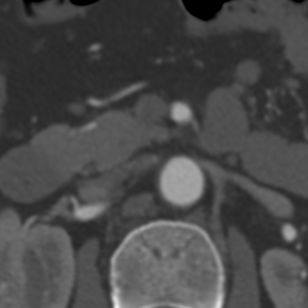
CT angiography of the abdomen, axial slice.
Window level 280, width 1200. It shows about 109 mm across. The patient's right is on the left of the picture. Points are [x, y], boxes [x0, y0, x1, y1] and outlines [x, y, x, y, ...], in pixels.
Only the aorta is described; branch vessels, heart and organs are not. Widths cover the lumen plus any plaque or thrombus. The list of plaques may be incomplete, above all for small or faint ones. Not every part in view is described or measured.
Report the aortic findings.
Abdominal aorta [161, 158, 202, 204]: no aneurysm, dissection or stenosis, diameter about 16 mm. Lumen: about 440 HU.